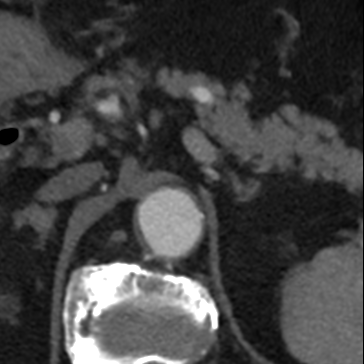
Transverse CT angiogram image through the aorta.
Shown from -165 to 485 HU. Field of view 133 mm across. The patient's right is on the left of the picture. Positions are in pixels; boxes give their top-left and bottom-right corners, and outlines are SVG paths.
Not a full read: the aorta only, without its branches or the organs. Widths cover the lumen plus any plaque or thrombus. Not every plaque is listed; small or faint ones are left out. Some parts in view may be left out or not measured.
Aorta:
Aorta x1=139 y1=190 x2=200 y2=255: not aneurysmal, dissected or narrowed, diameter about 23 mm. Lumen: about 260 HU.
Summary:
No aneurysm, dissection or stenosis here.